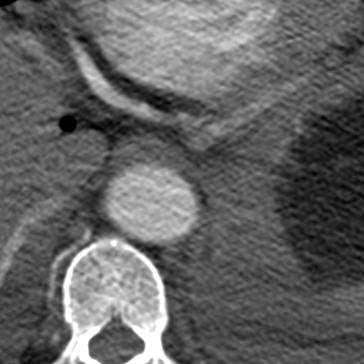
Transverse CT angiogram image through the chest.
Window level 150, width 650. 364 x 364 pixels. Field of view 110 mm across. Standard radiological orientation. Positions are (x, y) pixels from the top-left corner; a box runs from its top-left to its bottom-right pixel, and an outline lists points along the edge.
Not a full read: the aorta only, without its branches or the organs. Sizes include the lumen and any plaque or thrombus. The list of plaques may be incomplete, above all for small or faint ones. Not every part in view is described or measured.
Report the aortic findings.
Descending thoracic aorta (108, 166)-(196, 240): single lumen, without aneurysm or stenosis, 28 x 22 mm. Lumen: about 270 HU.